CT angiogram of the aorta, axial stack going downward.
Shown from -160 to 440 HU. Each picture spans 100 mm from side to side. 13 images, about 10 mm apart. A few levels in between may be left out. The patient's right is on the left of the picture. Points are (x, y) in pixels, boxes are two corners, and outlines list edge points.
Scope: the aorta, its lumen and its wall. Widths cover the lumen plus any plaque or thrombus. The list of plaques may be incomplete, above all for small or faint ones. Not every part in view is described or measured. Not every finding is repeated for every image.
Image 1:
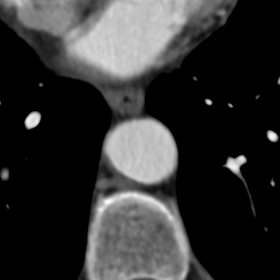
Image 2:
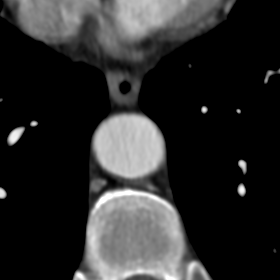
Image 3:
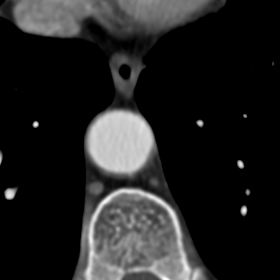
Image 1. Descending aorta outline (135, 118) (151, 118) (159, 122) (171, 134) (177, 149) (173, 171) (156, 183) (131, 179) (120, 172) (104, 152) (108, 134) (116, 126): single lumen, without aneurysm or stenosis, measuring 27 by 23 mm.
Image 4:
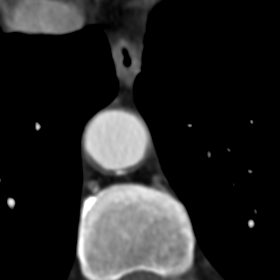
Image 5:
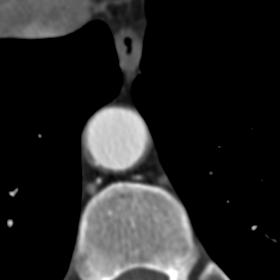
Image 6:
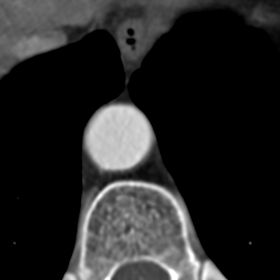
Image 5. Aorta outline (105, 109) (131, 109) (141, 117) (145, 127) (141, 155) (126, 168) (97, 166) (86, 155) (87, 127): not aneurysmal, dissected or narrowed, about 22 mm across.
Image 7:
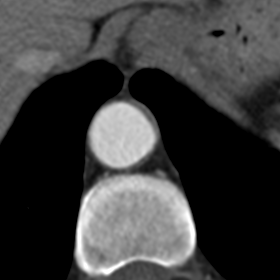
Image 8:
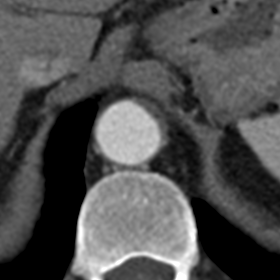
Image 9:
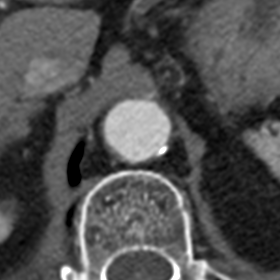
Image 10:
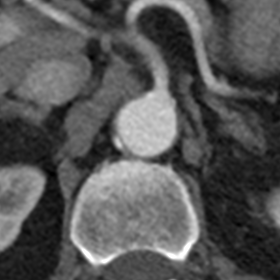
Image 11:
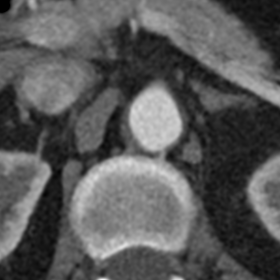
Image 8. Aorta outline (129, 100) (146, 100) (163, 118) (163, 138) (148, 157) (137, 162) (112, 159) (97, 138) (97, 126) (104, 113) (112, 105): no aneurysm, dissection or stenosis, measuring 24 by 22 mm. Non-calcified plaque or thrombus: (151, 111), on the left anterior side.
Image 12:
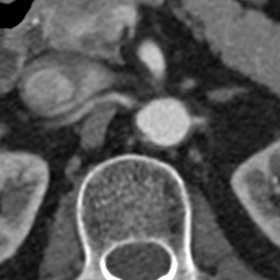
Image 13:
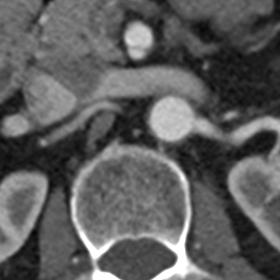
Image 12. Abdominal aorta outline (163, 100) (173, 100) (184, 109) (188, 126) (172, 144) (148, 144) (134, 130) (134, 123) (148, 105): no aneurysm, dissection or stenosis, measuring 20 by 16 mm.
Conclusion:
No aneurysm, dissection or stenosis on these images. Atherosclerosis, with calcified plaque and non-calcified plaque or thrombus.